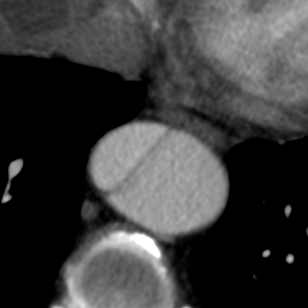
Axial CT angiogram image of the chest.
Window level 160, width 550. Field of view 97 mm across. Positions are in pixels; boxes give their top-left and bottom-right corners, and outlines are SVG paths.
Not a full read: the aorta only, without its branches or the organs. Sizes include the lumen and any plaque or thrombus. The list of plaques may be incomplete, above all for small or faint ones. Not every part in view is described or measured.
Aorta:
Descending aorta x1=92 y1=124 x2=223 y2=232: dissection, about 32 mm wide, cut at a slant. True lumen: outline M134 124H158L166 131L121 183L111 190L105 189L96 182L92 172L94 155L112 133Z, along the right anterior wall, near 230 HU. False lumen: outline M174 131L189 135L213 157L223 178V198L205 222L189 230L160 232L128 217L110 197L126 185L141 163L155 154Z, along the left posterior wall, near 220 HU.
Summary:
Dissection of the descending aorta.